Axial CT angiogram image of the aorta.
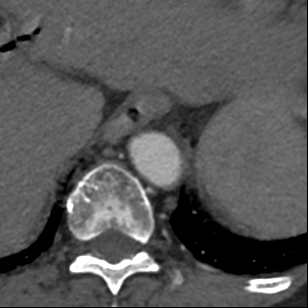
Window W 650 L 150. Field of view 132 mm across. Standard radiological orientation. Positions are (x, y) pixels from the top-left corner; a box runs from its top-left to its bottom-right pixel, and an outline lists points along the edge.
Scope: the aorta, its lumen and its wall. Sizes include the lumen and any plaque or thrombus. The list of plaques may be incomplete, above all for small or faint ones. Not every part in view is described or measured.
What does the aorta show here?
Aorta (131, 134)-(180, 185): single lumen, without aneurysm or stenosis, short axis about 19 mm (oblique cut).